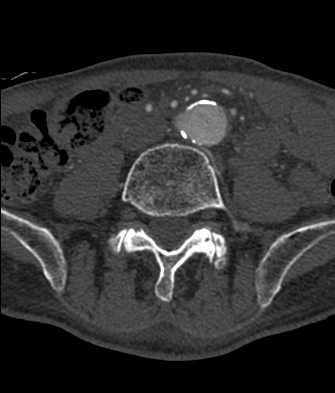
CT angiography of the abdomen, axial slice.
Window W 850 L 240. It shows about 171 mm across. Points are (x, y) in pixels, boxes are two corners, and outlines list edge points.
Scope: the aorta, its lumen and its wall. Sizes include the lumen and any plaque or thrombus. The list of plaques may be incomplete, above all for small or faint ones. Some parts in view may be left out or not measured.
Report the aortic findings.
Abdominal aorta outline (200, 100) (213, 101) (222, 109) (226, 118) (224, 135) (216, 143) (193, 143) (189, 139) (185, 139) (174, 124) (174, 119) (178, 114) (187, 106): not aneurysmal, dissected or narrowed, about 23 mm wide, cut at a slant. Patent lumen: about 230 HU. Wall calcification: (183, 134), along the right posterior wall; (194, 141), along the posterior wall; (205, 102), along the anterior wall.